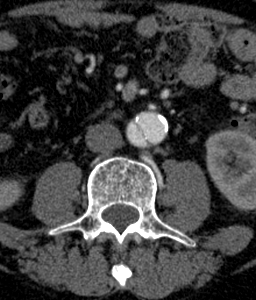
Axial CT angiography image of the abdomen.
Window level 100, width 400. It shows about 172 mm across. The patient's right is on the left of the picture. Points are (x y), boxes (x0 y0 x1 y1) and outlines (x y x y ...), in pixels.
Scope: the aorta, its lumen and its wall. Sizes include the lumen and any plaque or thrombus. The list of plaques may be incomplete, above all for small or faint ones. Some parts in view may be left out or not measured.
FINDINGS
Abdominal aorta (127 112 168 146): dissection, 29 x 22 mm. True lumen: outline (148 112 155 113 155 116 164 126 162 130 164 136 158 142 150 142 148 140 149 135 138 123 140 120 139 115), along the left anterior wall, near 190 HU. False lumen: outline (132 121 142 128 142 138 145 139 145 146 135 145 129 139 127 128), along the right posterior wall, about 180 HU. Wall calcification: (137 118), on the right anterior side; (163 120), on the left side.
Impression:
Dissection of the abdominal aorta. Aortic wall calcification.